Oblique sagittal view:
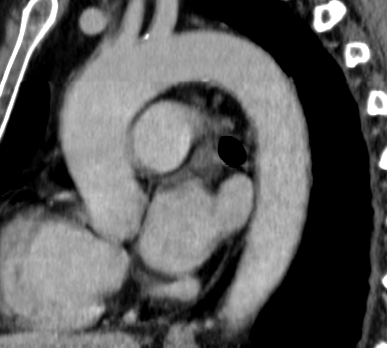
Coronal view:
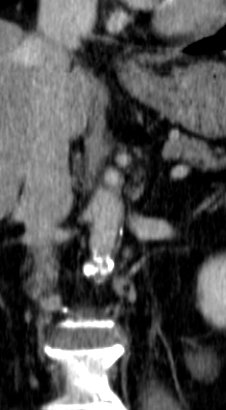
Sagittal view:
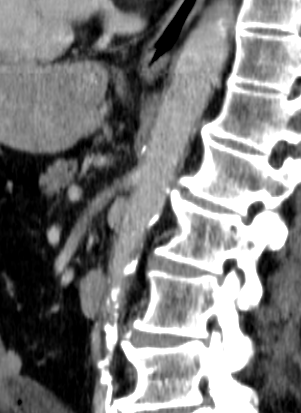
CT of the aorta, lengthwise reformats of the chest and abdomen.
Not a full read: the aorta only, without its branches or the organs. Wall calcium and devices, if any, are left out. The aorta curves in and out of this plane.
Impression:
This is a venous-phase CT. Attenuation in the aorta is near 150 HU. No aneurysm or dissection.